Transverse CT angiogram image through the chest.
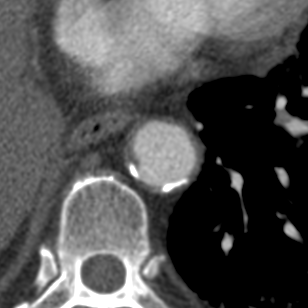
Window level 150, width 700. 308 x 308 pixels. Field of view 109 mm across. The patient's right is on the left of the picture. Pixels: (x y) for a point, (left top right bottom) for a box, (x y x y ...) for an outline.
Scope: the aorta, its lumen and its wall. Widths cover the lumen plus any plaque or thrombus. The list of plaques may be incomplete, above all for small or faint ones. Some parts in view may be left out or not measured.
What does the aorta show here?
Descending aorta (124 116 201 192): not aneurysmal, dissected or narrowed, diameter about 27 mm. Contrast-filled lumen: outline (154 122 184 131 193 148 193 166 176 179 166 175 161 183 152 184 139 178 141 163 134 144 137 133). Non-calcified wall material: (130 146), on the right side; outline (158 116 179 119 193 131 201 150 199 161 194 160 194 148 185 131 178 126 157 122 155 117), along the left anterior wall. Calcified plaque: (133 171), along the right posterior wall; (167 187), along the posterior wall.